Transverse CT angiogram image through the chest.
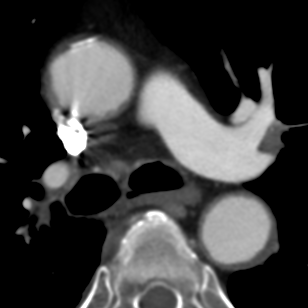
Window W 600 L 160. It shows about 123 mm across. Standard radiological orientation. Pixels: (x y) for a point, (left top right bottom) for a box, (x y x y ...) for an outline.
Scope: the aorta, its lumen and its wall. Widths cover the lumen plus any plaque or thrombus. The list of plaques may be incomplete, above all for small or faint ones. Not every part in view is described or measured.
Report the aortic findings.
Ascending aorta: outline (85 39 99 40 126 59 131 69 131 89 114 110 104 115 87 113 81 118 72 118 53 89 52 64 77 40)
- finding: single lumen, without aneurysm or stenosis
- size: 32 x 31 mm
Descending thoracic aorta: outline (226 193 252 195 267 208 272 218 270 245 256 261 246 266 221 264 202 245 202 214 216 198)
- finding: no aneurysm, dissection or stenosis
- size: about 29 mm across